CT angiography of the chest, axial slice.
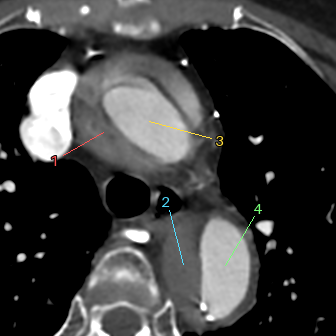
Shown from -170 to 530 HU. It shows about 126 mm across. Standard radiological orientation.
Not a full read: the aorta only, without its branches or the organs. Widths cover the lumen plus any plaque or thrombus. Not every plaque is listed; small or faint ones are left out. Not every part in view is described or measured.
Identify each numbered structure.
1. False lumen of the ascending aorta.
2. False lumen of the descending thoracic aorta.
3. True lumen of the ascending aorta.
4. True lumen of the descending thoracic aorta.
Dissection of the ascending aorta and descending thoracic aorta. The ascending aorta is involved: Stanford type A.